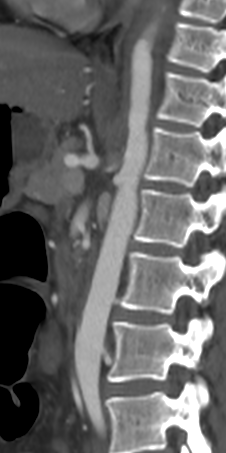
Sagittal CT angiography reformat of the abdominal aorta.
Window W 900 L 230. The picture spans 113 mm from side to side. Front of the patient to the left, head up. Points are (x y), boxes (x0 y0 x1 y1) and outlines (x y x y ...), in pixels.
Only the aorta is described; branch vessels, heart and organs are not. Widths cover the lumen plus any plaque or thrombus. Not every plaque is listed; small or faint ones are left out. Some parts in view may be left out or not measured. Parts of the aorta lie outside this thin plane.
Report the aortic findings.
Aorta from the diaphragm to the abdominal part outline (140 40 146 41 150 58 150 88 143 127 146 155 134 189 135 216 104 326 103 349 98 363 98 401 86 401 76 364 77 335 121 188 115 177 120 174 128 146 133 62): no aneurysm, dissection or stenosis, only partly in this plane.